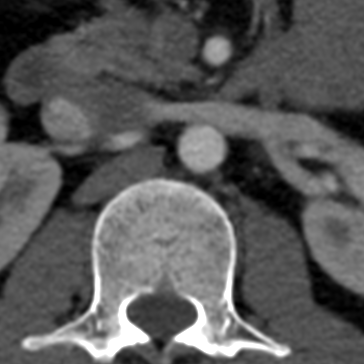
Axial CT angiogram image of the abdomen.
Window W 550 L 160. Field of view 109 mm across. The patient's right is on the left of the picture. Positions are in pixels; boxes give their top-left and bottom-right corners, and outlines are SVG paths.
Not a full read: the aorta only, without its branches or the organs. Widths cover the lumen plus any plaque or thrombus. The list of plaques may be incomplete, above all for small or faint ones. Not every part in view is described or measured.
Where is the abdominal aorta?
x1=181 y1=127 x2=222 y2=169.
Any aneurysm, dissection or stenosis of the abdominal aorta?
Normal.
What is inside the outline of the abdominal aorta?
Lumen: near 230 HU.
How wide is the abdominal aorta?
Measuring 13 by 12 mm.